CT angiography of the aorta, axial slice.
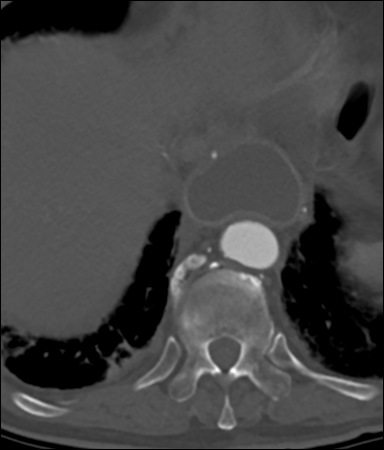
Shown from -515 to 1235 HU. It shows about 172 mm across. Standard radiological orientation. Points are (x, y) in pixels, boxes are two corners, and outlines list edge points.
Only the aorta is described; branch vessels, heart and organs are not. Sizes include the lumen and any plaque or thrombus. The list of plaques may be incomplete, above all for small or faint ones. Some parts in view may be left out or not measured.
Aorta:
Aorta (219, 221)-(278, 267): single lumen, without aneurysm or stenosis, about 21 mm wide, cut at a slant. Lumen: about 660 HU.
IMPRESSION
No aneurysm, dissection or stenosis here.